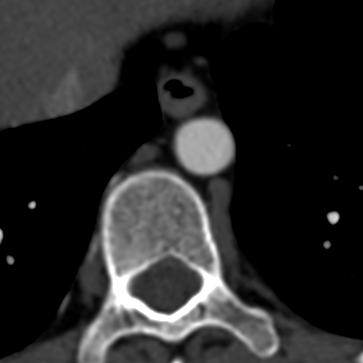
Transverse CT angiogram image through the chest.
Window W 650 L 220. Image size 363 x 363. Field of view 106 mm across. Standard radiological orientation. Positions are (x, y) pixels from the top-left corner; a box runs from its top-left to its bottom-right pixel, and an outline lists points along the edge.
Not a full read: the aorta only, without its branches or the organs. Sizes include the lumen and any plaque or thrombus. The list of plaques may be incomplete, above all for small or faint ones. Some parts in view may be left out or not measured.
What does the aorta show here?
[{"segment": "descending thoracic aorta", "location": "(178, 121)-(232, 173)", "finding": "unremarkable", "size": "diameter about 16 mm"}]